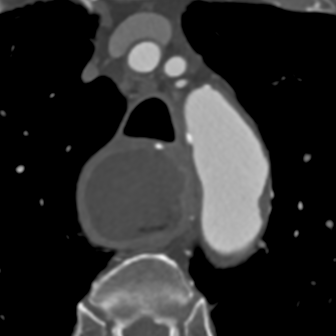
CT angiography of the upper chest, axial slice.
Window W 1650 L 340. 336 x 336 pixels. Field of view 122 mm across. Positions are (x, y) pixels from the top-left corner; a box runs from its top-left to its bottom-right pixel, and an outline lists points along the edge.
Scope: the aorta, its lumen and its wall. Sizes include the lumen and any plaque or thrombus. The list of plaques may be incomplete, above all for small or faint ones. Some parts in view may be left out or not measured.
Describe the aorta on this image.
Aortic arch (182, 87)-(270, 254): single lumen, without aneurysm or stenosis, cut lengthwise, about 25 mm wide. Non-calcified plaque or thrombus: outline (265, 187) (270, 191) (270, 201) (262, 211) (260, 198). Wall calcification: (189, 137).